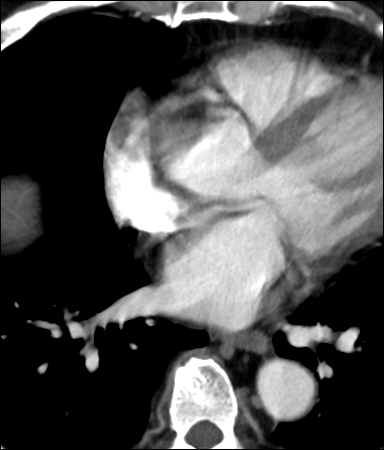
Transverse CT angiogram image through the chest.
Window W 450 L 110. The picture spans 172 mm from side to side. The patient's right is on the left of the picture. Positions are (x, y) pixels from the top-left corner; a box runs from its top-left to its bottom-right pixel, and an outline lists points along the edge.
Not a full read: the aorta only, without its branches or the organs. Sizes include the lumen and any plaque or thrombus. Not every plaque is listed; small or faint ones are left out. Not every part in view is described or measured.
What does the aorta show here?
Descending aorta (258, 360)-(318, 420): single lumen, without aneurysm or stenosis, measuring 29 by 25 mm. Non-calcified wall material: outline (314, 383) (318, 384) (317, 402) (305, 416) (299, 417) (311, 400), along the left posterior wall, near 30 HU.